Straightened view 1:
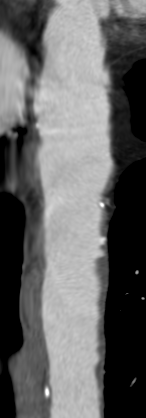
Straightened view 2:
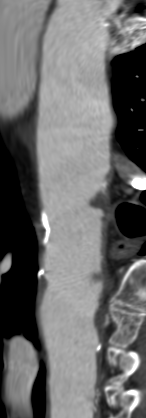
Straightened (curved planar) CT angiography reformats of the aorta in two planes at right angles.
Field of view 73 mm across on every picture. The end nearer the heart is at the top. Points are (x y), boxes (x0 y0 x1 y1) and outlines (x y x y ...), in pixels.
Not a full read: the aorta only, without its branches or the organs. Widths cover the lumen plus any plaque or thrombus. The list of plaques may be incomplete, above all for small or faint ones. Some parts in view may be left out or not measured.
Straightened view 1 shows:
Aorta from the ascending part to the descending thoracic part (30 0 113 417): mildly dilated in the arch, greatest width here about 38 mm. Non-calcified plaque or thrombus: (38 185); (100 330); (101 266).
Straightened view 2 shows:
Aorta from the ascending part to the descending thoracic part (35 0 113 417): mild dilatation in the arch, greatest width here about 37 mm. Non-calcified plaque or thrombus: (98 319); (100 201). Wall calcification: (41 272); (45 223); (98 347).
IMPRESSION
Mild dilatation of the aortic arch. Atherosclerosis, with calcified plaque and non-calcified plaque or thrombus.